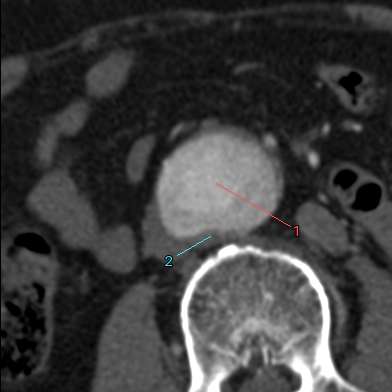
Transverse CT angiography image through the abdomen.
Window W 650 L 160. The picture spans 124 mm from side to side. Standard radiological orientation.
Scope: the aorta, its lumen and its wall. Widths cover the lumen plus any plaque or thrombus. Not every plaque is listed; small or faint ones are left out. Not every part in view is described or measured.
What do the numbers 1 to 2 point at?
1. Patent lumen of the abdominal aorta.
2. Non-calcified plaque or thrombus in the abdominal aorta.
Aneurysm of the abdominal aorta. Non-calcified plaque or thrombus.